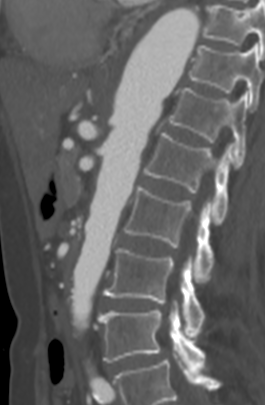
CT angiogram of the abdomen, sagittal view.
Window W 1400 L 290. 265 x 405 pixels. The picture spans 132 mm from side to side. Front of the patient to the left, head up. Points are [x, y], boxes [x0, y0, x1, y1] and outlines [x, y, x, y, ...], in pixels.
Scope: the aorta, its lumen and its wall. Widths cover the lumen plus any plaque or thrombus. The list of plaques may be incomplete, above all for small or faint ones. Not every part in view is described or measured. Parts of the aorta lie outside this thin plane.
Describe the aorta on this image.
Aorta from the descending thoracic part to the abdominal part outline [178, 8, 194, 13, 197, 34, 139, 153, 131, 192, 119, 211, 85, 325, 76, 325, 73, 271, 86, 240, 85, 226, 105, 143, 113, 130, 116, 93, 135, 48, 159, 18]: not aneurysmal, dissected or narrowed, greatest width here about 26 mm.